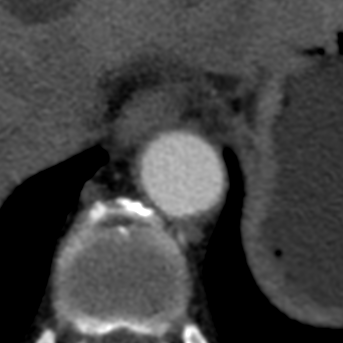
Axial CT angiogram image of the aorta.
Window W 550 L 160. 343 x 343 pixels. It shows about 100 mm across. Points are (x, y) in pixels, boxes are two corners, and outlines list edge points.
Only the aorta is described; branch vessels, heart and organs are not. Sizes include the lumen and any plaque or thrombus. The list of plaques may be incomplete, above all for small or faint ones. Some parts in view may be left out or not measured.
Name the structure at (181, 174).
Patent lumen of the aorta.
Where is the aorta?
(138, 128)-(229, 219).
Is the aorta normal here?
Not aneurysmal, dissected or narrowed.
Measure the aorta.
Measuring 28 by 25 mm.
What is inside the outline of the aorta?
Patent lumen: about 260 HU.